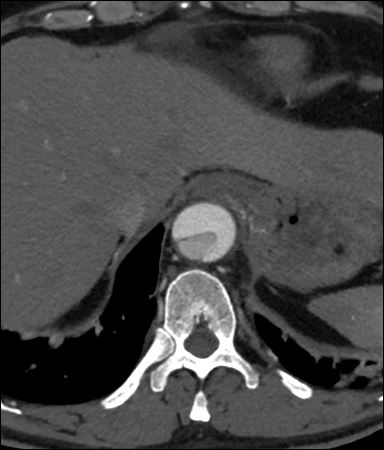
CT angiography of the aorta, axial slice.
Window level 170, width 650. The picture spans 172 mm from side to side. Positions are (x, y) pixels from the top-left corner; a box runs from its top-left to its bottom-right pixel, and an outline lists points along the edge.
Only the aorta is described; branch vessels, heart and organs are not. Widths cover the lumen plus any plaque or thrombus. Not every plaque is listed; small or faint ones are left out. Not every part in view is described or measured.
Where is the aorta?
(173, 204)-(234, 260).
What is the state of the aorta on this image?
Dissection.
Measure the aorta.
About 27 mm across.
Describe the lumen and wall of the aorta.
True lumen: (197, 247), on the right posterior side, near 210 HU. False lumen: (202, 218), about 300 HU.